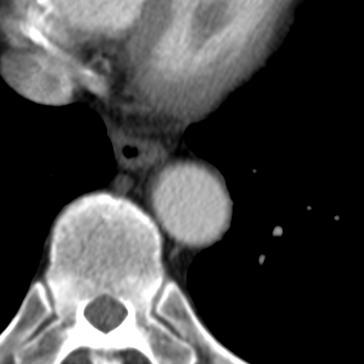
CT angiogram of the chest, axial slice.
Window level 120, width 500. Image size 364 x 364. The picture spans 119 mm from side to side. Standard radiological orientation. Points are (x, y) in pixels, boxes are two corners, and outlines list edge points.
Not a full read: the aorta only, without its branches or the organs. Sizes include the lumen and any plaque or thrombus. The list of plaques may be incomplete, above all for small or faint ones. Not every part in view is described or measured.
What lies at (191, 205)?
Contrast-filled lumen of the descending aorta.
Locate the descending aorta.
Outline (174, 161) (193, 163) (218, 184) (226, 200) (224, 221) (209, 240) (179, 240) (153, 210) (153, 175).
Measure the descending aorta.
About 22 mm wide, cut at a slant.
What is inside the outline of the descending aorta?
Contrast-filled lumen: about 220 HU. Non-calcified plaque or thrombus: (156, 181), on the right anterior side, near 60 HU.
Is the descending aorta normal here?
Single lumen, without aneurysm or stenosis.